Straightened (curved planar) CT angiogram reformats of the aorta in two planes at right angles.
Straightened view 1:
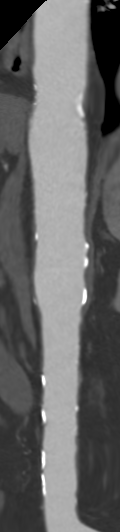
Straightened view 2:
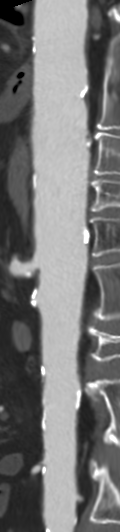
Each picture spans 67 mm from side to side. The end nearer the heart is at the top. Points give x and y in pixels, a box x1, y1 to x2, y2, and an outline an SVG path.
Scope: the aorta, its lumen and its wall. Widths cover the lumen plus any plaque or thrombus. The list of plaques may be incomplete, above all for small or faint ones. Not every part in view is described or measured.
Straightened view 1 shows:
Aorta from the descending thoracic part to the abdominal part x1=30 y1=0 x2=98 y2=531: mildly dilated, greatest width here about 31 mm. Calcified plaque: (x=43, y=415); (x=43, y=461); (x=43, y=478); (x=79, y=108); (x=84, y=298); (x=86, y=245).
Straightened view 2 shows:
Aorta from the descending thoracic part to the abdominal part x1=29 y1=0 x2=90 y2=531: mild dilatation, greatest width here about 31 mm. Calcified plaque: (x=78, y=393); (x=82, y=94); (x=86, y=240).
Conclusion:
Mild dilatation of the descending thoracic aorta and abdominal aorta. Atherosclerosis, with aortic wall calcification.